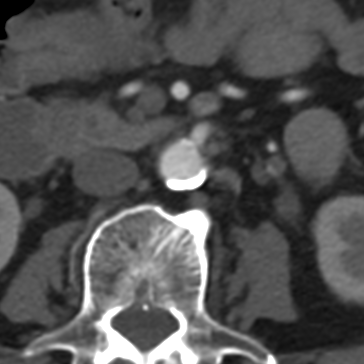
Transverse CT angiography image through the abdomen.
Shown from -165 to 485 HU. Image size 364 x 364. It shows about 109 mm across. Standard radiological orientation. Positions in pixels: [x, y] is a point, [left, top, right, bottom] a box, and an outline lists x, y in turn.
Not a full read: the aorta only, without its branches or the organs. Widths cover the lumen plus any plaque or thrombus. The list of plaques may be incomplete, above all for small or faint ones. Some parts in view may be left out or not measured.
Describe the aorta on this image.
Abdominal aorta: outline [179, 143, 191, 143, 200, 159, 202, 182, 195, 189, 173, 189, 161, 171, 163, 154]
- finding: not aneurysmal, dissected or narrowed
- size: measuring 15 by 12 mm
- contrast-filled lumen: outline [179, 143, 190, 143, 195, 148, 201, 167, 188, 178, 167, 179, 161, 170, 161, 159], near 300 HU
- wall calcification: [191, 184], along the posterior wall